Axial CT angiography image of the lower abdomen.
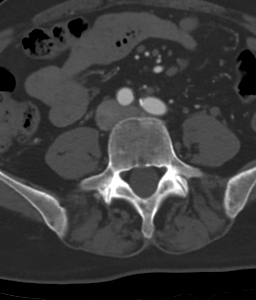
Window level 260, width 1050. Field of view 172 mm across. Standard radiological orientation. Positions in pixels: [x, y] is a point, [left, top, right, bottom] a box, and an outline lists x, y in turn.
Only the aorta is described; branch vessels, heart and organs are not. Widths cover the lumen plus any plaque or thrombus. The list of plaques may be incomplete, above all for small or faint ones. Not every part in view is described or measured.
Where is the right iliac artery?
[121, 94].
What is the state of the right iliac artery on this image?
No dissection or stenosis seen.